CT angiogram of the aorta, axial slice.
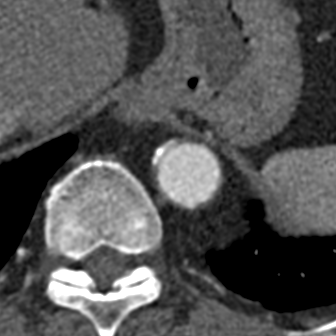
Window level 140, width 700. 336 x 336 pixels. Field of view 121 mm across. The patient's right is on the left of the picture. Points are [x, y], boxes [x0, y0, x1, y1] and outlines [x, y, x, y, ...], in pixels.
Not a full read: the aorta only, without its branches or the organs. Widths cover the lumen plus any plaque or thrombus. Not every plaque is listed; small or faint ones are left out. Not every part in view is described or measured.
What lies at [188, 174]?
Patent lumen of the aorta.
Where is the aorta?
[152, 135, 224, 206].
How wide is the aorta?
About 26 mm across.
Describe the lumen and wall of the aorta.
Patent lumen: outline [181, 144, 203, 146, 214, 157, 218, 167, 216, 188, 207, 199, 194, 206, 169, 197, 158, 180, 160, 163, 157, 158]. Non-calcified plaque or thrombus: [155, 170], on the right side; outline [179, 135, 197, 135, 207, 139, 220, 152, 224, 167, 219, 168, 215, 157, 203, 145, 180, 143], on the left anterior side. Calcified plaque: [159, 151], along the right anterior wall.
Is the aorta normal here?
Single lumen, without aneurysm or stenosis.